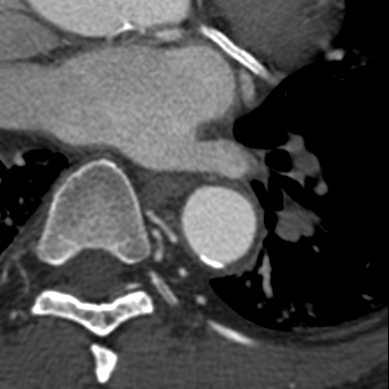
Axial CT angiography image of the chest.
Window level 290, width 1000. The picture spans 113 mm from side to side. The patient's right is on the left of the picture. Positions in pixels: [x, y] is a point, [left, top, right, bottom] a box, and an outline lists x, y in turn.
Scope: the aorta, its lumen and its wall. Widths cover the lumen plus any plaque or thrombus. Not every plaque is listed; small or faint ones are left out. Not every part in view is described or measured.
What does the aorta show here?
Descending aorta: outline [203, 187, 236, 191, 250, 203, 255, 215, 250, 245, 225, 268, 212, 268, 201, 261, 189, 250, 189, 240, 182, 229, 187, 201, 196, 189]
- finding: not aneurysmal, dissected or narrowed
- size: about 23 mm across
- calcified plaque: [216, 264], along the posterior wall